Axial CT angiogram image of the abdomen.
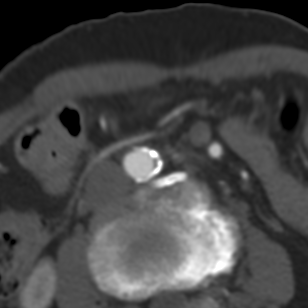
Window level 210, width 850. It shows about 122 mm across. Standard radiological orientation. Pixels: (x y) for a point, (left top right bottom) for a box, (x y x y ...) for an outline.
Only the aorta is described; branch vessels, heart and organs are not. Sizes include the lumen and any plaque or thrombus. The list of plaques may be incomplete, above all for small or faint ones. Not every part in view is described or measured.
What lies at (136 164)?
Lumen of the abdominal aorta.
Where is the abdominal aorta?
(123 146 160 183).
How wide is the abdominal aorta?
About 15 mm across.
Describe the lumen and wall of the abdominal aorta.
Lumen: outline (132 150 142 153 151 162 142 178 137 176 133 179 123 169 123 157), near 410 HU. Wall calcification: (153 153), along the left anterior wall.
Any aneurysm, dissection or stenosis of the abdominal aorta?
Not aneurysmal, dissected or narrowed.